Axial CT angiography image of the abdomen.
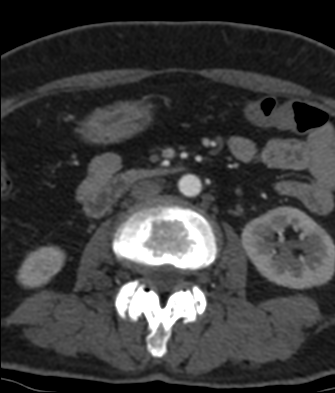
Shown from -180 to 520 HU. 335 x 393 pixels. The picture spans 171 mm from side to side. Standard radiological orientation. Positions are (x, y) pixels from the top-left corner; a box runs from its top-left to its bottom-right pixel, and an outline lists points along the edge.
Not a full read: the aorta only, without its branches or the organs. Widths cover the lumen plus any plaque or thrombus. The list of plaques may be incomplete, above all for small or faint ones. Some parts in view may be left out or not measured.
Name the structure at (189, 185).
Contrast-filled lumen of the abdominal aorta.
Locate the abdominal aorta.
(181, 177)-(198, 194).
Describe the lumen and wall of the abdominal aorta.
Contrast-filled lumen: near 320 HU.
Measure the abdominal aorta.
About 9 mm across.
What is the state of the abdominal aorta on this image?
Normal.